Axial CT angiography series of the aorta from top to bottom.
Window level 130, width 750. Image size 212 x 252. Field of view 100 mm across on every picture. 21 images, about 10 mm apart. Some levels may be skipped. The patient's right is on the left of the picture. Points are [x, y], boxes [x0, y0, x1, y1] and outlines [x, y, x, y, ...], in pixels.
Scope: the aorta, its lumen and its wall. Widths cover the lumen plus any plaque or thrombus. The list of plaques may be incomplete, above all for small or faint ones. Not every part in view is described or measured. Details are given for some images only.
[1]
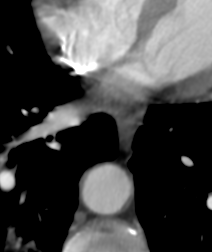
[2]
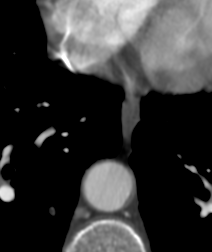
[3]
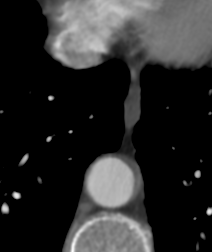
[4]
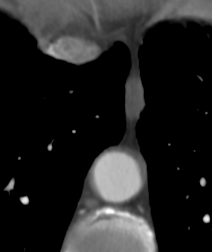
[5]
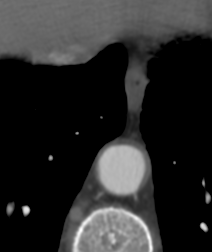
Image 5. Aorta [99, 141, 148, 193]: no aneurysm, dissection or stenosis, diameter about 25 mm. Non-calcified wall material: [138, 147], on the left anterior side.
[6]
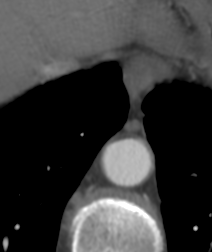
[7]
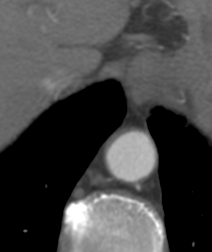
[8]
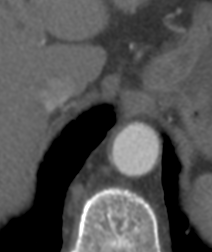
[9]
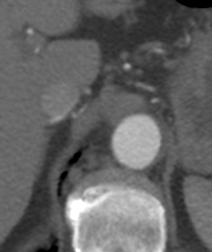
Image 7. Aorta [106, 130, 153, 180]: not aneurysmal, dissected or narrowed, about 24 mm across.
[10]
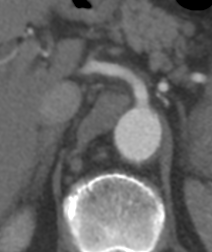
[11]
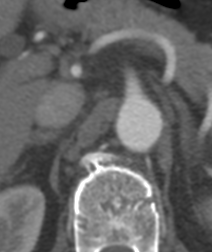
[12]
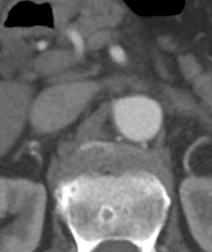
Image 12. Abdominal aorta [115, 97, 161, 140]: not aneurysmal, dissected or narrowed, about 22 mm across.
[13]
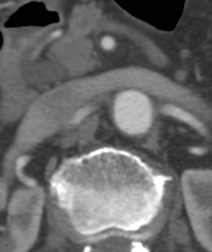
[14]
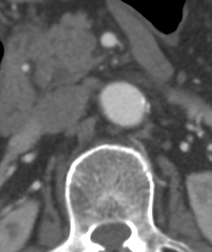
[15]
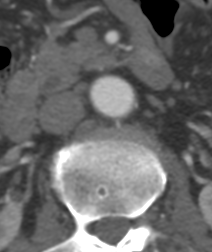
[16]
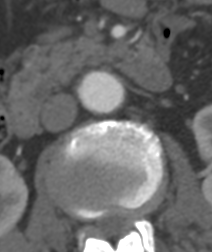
Image 13. Abdominal aorta [115, 91, 151, 133]: not aneurysmal, dissected or narrowed, measuring 21 by 17 mm.
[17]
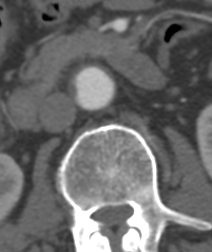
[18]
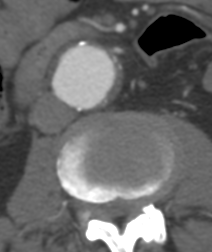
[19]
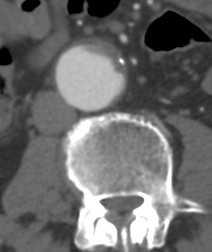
Image 19. Abdominal aorta [56, 41, 125, 110]: aneurysmal dilatation, about 33 mm across. Non-calcified wall material: [101, 48], on the left anterior side; [121, 69], on the left side. Calcified plaque: [121, 61], along the left anterior wall.
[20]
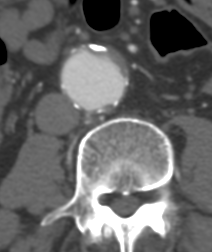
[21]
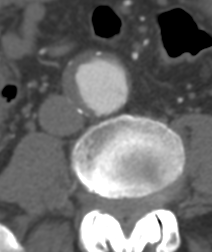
Image 20. Abdominal aorta [59, 43, 126, 113]: aneurysmal, diameter about 33 mm. Patent lumen: [91, 80]. Non-calcified wall material: [114, 55], on the left anterior side. Calcified plaque: [95, 47], along the anterior wall.
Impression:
Aneurysm of the abdominal aorta, seen from images 18 to 21, widest on image 19 (short axis about 33 mm). Calcified plaque and non-calcified plaque or thrombus.